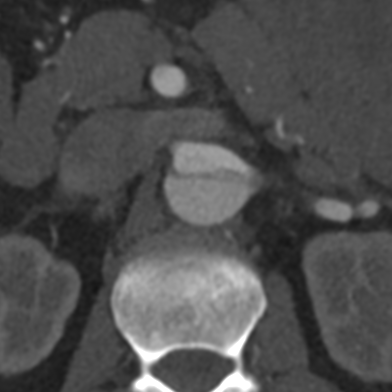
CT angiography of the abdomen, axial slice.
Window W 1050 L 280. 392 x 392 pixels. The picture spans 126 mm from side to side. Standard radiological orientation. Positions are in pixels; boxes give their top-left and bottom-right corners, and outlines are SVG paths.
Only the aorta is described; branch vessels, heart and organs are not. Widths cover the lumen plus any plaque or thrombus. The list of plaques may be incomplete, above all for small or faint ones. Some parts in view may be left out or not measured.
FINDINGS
Abdominal aorta x1=166 y1=143 x2=248 y2=223: dissection, with two lumens, 26 x 26 mm. True lumen: outline M183 143L217 145L235 155L247 170L239 173L227 169L221 181L208 171L201 174L208 179L204 186L177 190L173 178L193 177L192 173H179L174 166Z, along the anterior wall. False lumen: outline M235 177L246 181V198L231 215L219 221H191L170 204L172 193L166 189L167 182L177 191H192Z, on the posterior side, near 300 HU.
Summary:
Dissection of the abdominal aorta.